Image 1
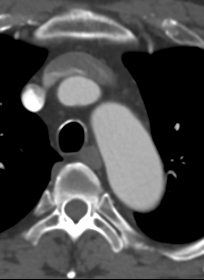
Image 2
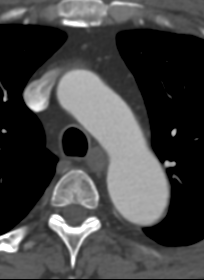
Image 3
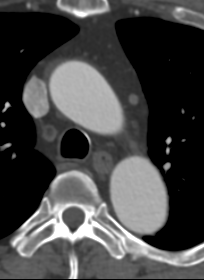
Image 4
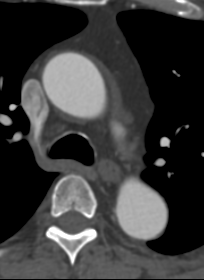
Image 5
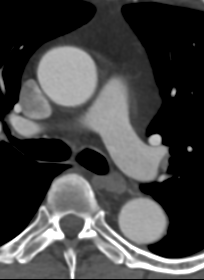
Axial CT angiography series of the aorta from top to bottom.
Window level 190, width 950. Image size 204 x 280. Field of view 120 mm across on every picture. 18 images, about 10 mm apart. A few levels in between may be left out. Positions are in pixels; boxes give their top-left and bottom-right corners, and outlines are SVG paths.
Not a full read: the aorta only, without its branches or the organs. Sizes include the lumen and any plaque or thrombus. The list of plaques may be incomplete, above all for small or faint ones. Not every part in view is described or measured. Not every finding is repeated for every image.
Image 2. Aortic arch outline M72 70L90 71L121 98L136 120L147 148L162 169L167 187L166 203L161 214L151 223L133 222L116 208L108 190L109 156L105 148L59 102L57 96L58 84L65 73Z: unremarkable, seen along its length, about 34 mm in width.
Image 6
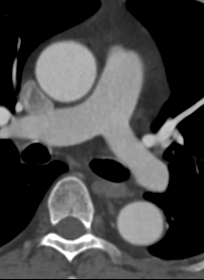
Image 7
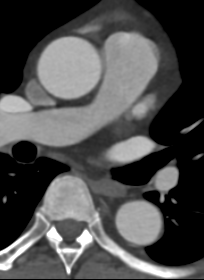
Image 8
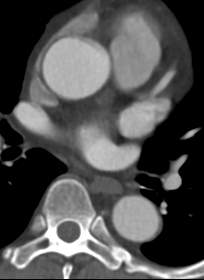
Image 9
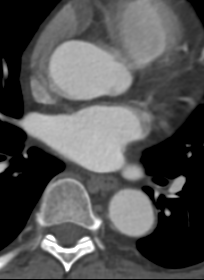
Image 7. Ascending aorta x1=38 y1=37 x2=102 y2=97: borderline in width, below aneurysm size; no dissection or stenosis, measuring 38 by 36 mm. Descending aorta x1=116 y1=202 x2=161 y2=244: normal, measuring 28 by 25 mm.
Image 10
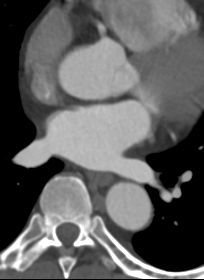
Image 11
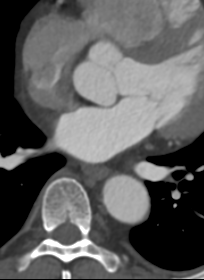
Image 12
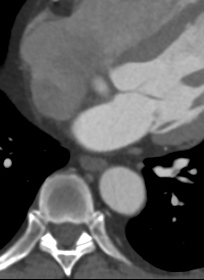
Image 11. Descending aorta x1=104 y1=176 x2=147 y2=222: normal, 30 x 25 mm.
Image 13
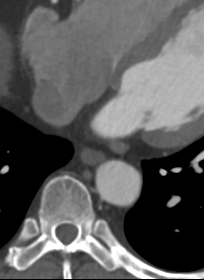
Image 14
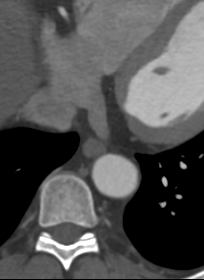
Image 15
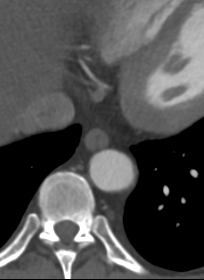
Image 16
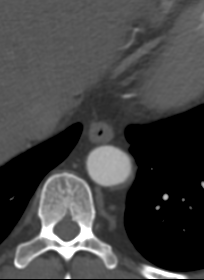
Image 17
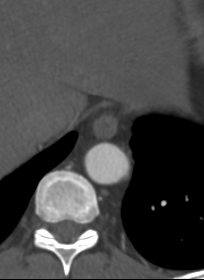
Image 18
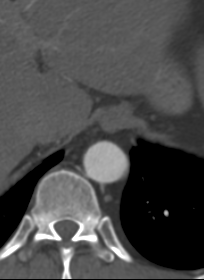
Image 14. Descending aorta x1=92 y1=155 x2=136 y2=196: unremarkable, measuring 28 by 24 mm.
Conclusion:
Mild dilatation of the descending aorta, seen on image 3. Borderline calibre of the ascending aorta, seen from images 5 to 8. In the parts described, no dissection or stenosis on these images.